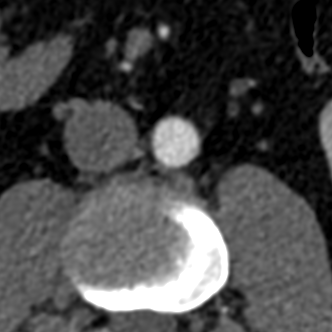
Axial CT angiography image of the abdomen.
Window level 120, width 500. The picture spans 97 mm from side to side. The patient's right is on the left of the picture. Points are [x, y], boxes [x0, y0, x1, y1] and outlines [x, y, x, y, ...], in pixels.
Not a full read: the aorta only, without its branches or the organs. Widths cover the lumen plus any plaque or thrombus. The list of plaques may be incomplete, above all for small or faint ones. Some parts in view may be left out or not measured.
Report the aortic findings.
[{"segment": "abdominal aorta", "location": "[154, 120, 197, 165]", "finding": "unremarkable", "size": "measuring 14 by 13 mm", "contrast-filled lumen": "near 250 HU"}]